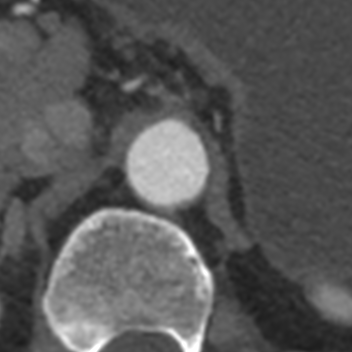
Transverse CT angiogram image through the aorta.
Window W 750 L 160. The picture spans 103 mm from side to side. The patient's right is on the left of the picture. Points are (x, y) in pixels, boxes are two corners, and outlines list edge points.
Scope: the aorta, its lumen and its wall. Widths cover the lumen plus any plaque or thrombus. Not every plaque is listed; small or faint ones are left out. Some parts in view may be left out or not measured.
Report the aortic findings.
Aorta (130, 123)-(203, 203): no aneurysm, dissection or stenosis, measuring 23 by 22 mm. Contrast-filled lumen: near 340 HU.